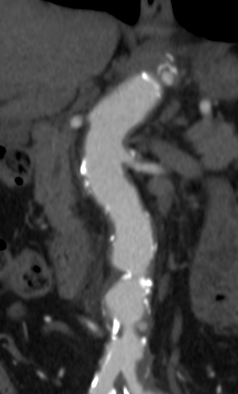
CT angiography of the abdomen, coronal view.
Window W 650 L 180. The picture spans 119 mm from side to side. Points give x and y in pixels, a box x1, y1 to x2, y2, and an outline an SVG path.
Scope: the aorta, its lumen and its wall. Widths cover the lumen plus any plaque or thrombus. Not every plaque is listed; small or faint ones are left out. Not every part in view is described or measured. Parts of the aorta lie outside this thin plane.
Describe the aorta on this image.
Aorta from the diaphragm to the abdominal part outline M156 66H168L175 75L152 76L162 88L160 97L128 134L126 151L135 161L122 170L155 230L156 253L146 278L150 366L102 369L110 339L101 306L113 275L112 230L97 200L85 193L80 154L93 110Z: not aneurysmal, dissected or narrowed, up to about 22 mm wide on this picture. Contrast-filled lumen: outline M136 76L154 85L158 96L120 140L127 160L116 172L134 189L145 213L144 224L150 227L154 245L148 247L151 257L143 277L113 262L115 223L110 209L90 192L93 184L88 181L85 158L90 114Z; outline M133 276L138 279L136 284L143 308L134 326L142 354L133 369H108L112 350L106 349L109 344L120 343L124 328L110 314L105 296L117 282L131 284Z. Non-calcified wall material: outline M114 267L122 271L121 277L105 293L106 283L109 281V276L113 275Z; outline M142 317L149 318L151 322V329L147 332L148 337L145 339H140L135 333L136 324L140 328L144 327V324L140 322Z; outline M146 349L150 366L147 369H137L136 362Z. Wall calcification: (x=83, y=168); (x=109, y=356); (x=116, y=325); (x=129, y=275); (x=144, y=76); (x=148, y=283).